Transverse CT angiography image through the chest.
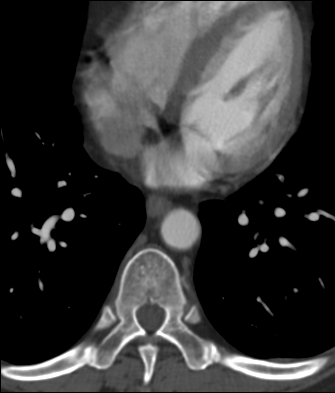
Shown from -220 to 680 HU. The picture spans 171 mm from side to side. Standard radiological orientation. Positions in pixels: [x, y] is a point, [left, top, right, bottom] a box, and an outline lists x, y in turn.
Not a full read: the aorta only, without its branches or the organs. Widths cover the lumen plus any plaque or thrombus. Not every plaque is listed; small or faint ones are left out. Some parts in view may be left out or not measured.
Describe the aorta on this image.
Descending aorta [161, 210, 198, 248]: not aneurysmal, dissected or narrowed, 20 x 19 mm. Patent lumen: about 350 HU.